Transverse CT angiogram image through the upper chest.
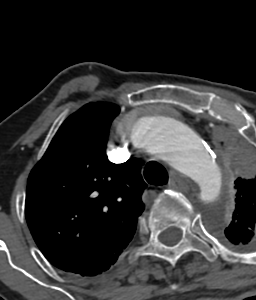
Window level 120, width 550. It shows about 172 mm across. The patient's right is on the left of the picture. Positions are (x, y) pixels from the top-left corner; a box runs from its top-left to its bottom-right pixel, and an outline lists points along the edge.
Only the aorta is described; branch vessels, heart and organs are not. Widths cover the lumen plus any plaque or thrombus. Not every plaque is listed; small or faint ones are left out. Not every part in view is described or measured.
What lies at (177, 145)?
Contrast-filled lumen of the aortic arch.
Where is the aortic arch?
Outline (167, 118) (173, 118) (198, 133) (214, 152) (215, 162) (221, 173) (219, 193) (214, 200) (202, 200) (175, 168) (142, 148) (135, 147) (130, 141) (130, 135) (132, 133) (141, 131) (150, 123).
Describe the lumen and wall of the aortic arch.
Contrast-filled lumen: near 240 HU. Non-calcified plaque or thrombus: outline (183, 175) (197, 183) (200, 190) (198, 194) (192, 190) (191, 185) (182, 176), about 20 HU. Calcified plaque: (212, 153).
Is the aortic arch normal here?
No aneurysm, dissection or stenosis.
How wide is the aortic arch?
Cut lengthwise, about 28 mm wide.